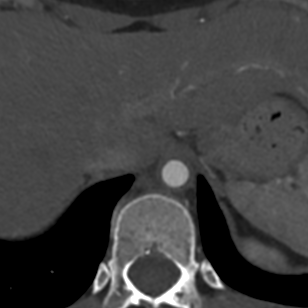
CT angiogram of the aorta, axial slice.
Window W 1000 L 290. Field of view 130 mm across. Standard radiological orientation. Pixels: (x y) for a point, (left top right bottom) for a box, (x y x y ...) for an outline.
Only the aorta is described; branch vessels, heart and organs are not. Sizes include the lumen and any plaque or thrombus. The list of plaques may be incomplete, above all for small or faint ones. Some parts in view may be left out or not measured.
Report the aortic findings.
Aorta: (163 161 186 186)
- finding: not aneurysmal, dissected or narrowed
- size: measuring 11 by 10 mm